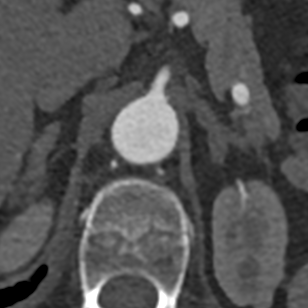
CT angiogram of the aorta, axial slice.
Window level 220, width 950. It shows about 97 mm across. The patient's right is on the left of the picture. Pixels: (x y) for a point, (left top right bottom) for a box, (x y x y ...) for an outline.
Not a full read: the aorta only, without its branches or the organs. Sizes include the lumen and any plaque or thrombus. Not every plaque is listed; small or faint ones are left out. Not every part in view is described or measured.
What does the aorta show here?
Aorta outline (150 92 159 92 174 111 176 137 172 148 158 159 131 161 114 144 114 124 129 104): not aneurysmal, dissected or narrowed, measuring 23 by 19 mm. Lumen: about 430 HU.